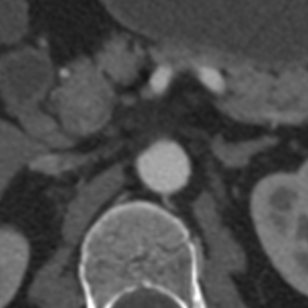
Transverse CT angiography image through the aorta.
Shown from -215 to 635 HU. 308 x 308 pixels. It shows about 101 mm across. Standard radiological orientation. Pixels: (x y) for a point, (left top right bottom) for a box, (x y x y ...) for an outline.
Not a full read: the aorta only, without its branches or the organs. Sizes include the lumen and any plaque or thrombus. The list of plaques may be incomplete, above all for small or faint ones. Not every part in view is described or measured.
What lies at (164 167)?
Contrast-filled lumen of the aorta.
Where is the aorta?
(138 143 188 191).
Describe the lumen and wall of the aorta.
Contrast-filled lumen: near 330 HU.
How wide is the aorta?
About 16 mm across.
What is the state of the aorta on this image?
Normal.